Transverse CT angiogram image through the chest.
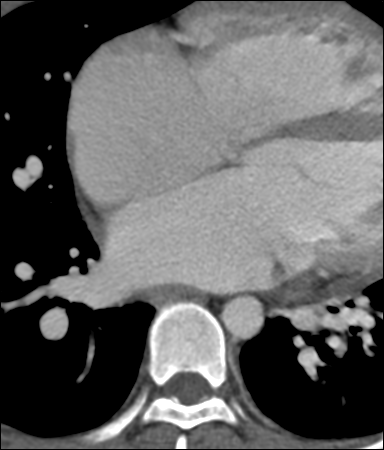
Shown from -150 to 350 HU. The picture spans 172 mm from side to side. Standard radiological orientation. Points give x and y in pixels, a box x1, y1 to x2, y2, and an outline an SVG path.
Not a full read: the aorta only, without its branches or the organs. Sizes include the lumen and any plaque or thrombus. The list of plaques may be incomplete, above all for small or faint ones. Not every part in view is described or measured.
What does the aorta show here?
Descending aorta x1=224 y1=297 x2=260 y2=336: normal, measuring 18 by 16 mm. Lumen: near 180 HU.